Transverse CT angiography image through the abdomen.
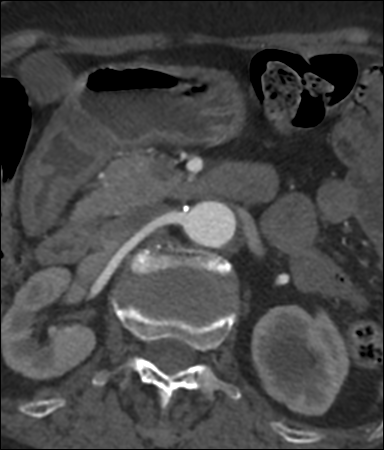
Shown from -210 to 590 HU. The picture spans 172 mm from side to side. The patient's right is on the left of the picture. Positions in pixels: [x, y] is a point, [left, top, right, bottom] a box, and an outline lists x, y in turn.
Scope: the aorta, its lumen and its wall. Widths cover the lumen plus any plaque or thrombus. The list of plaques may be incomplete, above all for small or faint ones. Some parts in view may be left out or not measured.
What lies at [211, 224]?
Patent lumen of the abdominal aorta.
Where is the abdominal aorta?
[179, 203, 234, 245].
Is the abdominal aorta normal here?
No aneurysm, dissection or stenosis.
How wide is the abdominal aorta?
Short axis about 19 mm (oblique cut).
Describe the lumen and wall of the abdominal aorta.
Patent lumen: near 350 HU. Wall calcification: [185, 209], along the right anterior wall.